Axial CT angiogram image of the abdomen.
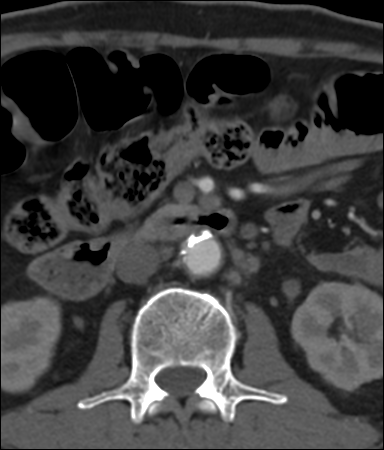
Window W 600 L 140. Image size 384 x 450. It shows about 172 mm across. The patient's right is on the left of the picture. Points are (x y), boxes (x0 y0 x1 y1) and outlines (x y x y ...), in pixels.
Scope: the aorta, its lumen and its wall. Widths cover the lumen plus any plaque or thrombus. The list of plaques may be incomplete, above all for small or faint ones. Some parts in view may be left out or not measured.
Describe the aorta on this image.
Abdominal aorta outline (201 231 207 231 212 236 218 246 219 259 211 270 194 272 183 260 183 249 186 240 192 234): no aneurysm, dissection or stenosis, about 18 mm across. Patent lumen: near 240 HU. Wall calcification: (183 252), on the right side; (193 240), along the anterior wall.